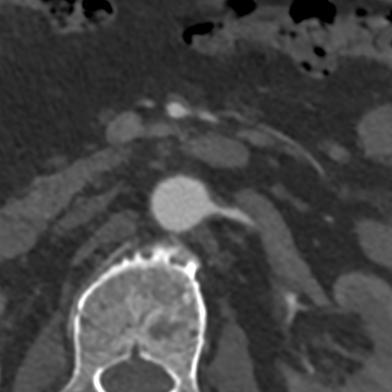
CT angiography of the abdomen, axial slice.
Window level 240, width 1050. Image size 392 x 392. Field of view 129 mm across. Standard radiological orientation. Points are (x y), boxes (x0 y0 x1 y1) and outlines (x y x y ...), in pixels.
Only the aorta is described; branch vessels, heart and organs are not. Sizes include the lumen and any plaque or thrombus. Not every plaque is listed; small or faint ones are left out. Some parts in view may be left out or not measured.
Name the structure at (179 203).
Lumen of the abdominal aorta.
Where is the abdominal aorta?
(151 177 212 229).
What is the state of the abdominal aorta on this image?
Single lumen, without aneurysm or stenosis.
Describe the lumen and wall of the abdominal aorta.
Lumen: about 380 HU.
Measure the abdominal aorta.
Measuring 20 by 17 mm.